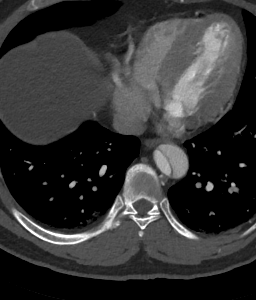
Axial CT angiogram image of the chest.
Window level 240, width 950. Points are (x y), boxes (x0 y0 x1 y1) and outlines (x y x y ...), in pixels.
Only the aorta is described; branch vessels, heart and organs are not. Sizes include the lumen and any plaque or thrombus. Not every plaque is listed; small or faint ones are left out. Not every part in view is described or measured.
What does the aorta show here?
[{"segment": "descending thoracic aorta", "location": "outline (162 144 171 144 176 146 186 156 187 168 181 176 169 176 163 173 157 166 154 159 154 151 159 145)", "finding": "dissected, with a true and a false lumen", "true lumen": "outline (157 148 159 148 169 160 171 166 169 175 163 173 155 162 154 151), on the right side, near 400 HU", "false lumen": "outline (162 144 171 144 176 146 186 156 187 168 181 176 173 177 173 169 170 160 159 147 159 145), on the left side, near 320 HU"}]